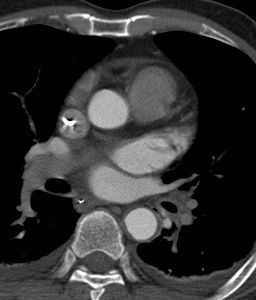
CT angiography of the chest, axial slice.
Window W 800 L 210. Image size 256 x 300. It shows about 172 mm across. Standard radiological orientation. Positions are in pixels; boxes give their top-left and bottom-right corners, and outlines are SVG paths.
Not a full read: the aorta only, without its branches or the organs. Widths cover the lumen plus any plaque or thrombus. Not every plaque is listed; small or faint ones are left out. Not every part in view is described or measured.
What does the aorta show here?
Proximal ascending aorta outline M102 90H109L115 93L127 105L126 119L117 126L101 127L94 124L89 118L88 110L90 103L93 97Z: not aneurysmal, dissected or narrowed, about 26 mm across. Patent lumen: about 360 HU.
Descending aorta outline M137 208H144L150 211L156 221L154 232L145 239L135 238L130 235L125 228V218L130 212Z: not aneurysmal, dissected or narrowed, 22 x 21 mm.